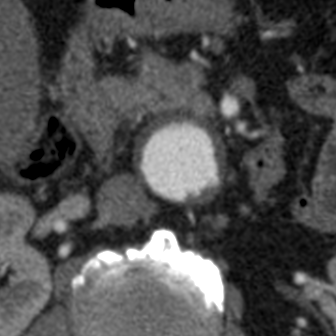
CT angiogram of the abdomen, axial slice.
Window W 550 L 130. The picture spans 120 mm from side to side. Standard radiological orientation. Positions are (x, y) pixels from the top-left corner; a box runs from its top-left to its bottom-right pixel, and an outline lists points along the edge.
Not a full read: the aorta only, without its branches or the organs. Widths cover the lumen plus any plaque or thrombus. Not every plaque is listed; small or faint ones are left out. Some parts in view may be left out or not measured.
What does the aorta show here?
Abdominal aorta (137, 118)-(224, 204): aneurysm, 32 x 31 mm. Contrast-filled lumen: outline (184, 125) (206, 134) (217, 179) (211, 179) (196, 192) (186, 191) (181, 198) (175, 198) (157, 191) (150, 184) (143, 170) (143, 158) (154, 135), about 270 HU. Non-calcified plaque or thrombus: outline (170, 118) (188, 118) (198, 125) (192, 127) (185, 123) (153, 134) (139, 160) (137, 151) (145, 135), on the right anterior side; outline (210, 181) (218, 185) (208, 196) (192, 204) (179, 202) (188, 192) (197, 194), on the left posterior side; outline (209, 132) (223, 148) (224, 172) (221, 179) (216, 175) (207, 136), on the left side.